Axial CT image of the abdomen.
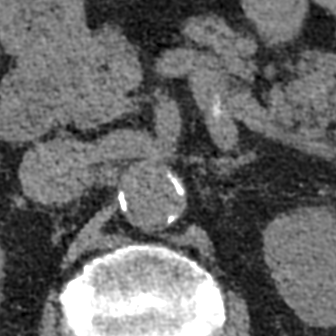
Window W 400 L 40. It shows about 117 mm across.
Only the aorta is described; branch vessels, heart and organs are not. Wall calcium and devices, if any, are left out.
Aortic parts shown: abdominal aorta.
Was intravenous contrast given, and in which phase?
No intravenous contrast. The aortic blood measures about 50 HU.
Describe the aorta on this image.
No significant aortic disease.